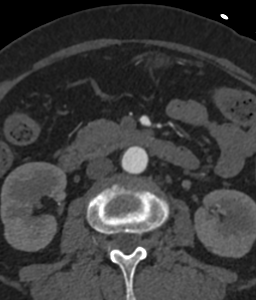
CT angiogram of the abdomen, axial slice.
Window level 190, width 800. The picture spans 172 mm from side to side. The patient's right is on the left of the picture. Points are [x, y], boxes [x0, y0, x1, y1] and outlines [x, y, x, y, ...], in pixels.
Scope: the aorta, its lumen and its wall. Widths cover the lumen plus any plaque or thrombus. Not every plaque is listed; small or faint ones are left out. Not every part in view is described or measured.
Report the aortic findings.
Abdominal aorta outline [130, 147, 139, 147, 147, 156, 146, 165, 140, 172, 129, 172, 122, 166, 123, 156]: not aneurysmal, dissected or narrowed, about 18 mm across. Lumen: near 360 HU.